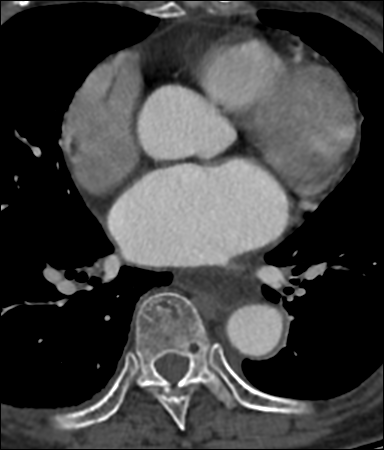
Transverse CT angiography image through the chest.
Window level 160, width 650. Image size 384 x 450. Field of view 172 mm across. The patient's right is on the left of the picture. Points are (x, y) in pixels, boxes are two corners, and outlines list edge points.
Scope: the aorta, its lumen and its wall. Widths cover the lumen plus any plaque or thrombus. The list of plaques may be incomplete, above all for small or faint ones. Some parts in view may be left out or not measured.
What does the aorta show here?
Descending aorta outline (262, 305) (274, 305) (284, 312) (284, 333) (281, 344) (272, 353) (266, 356) (249, 356) (231, 341) (228, 324) (239, 309): no aneurysm, dissection or stenosis, diameter about 25 mm.